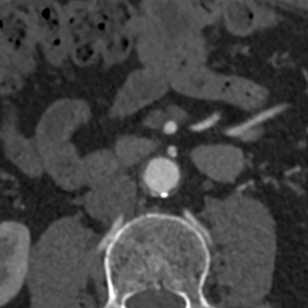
CT angiogram of the abdomen, axial slice.
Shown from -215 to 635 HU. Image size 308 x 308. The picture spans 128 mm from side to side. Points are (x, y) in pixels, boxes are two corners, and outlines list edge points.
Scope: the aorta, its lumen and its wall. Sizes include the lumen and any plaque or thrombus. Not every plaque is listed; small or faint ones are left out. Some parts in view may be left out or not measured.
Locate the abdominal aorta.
Outline (155, 158) (169, 158) (177, 166) (177, 181) (166, 196) (151, 196) (144, 181) (146, 168).
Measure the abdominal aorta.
Short axis about 14 mm (oblique cut).
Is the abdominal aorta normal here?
Not aneurysmal, dissected or narrowed.
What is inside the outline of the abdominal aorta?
Contrast-filled lumen: about 360 HU. Calcified plaque: (164, 194), on the posterior side.